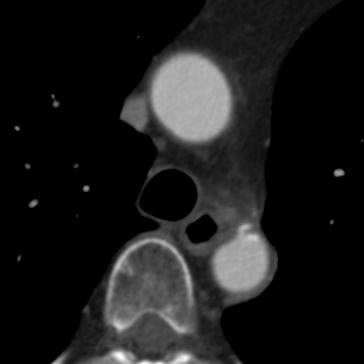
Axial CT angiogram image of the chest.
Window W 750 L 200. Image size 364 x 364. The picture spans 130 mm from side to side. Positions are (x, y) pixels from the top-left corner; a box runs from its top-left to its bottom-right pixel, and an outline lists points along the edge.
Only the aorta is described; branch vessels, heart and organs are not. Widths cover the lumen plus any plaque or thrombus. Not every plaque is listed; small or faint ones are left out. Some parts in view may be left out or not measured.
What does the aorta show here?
[{"segment": "ascending aorta", "location": "(150, 53)-(230, 142)", "finding": "single lumen, without aneurysm or stenosis", "size": "about 30 mm across"},
{"segment": "descending thoracic aorta", "location": "(212, 228)-(268, 291)", "finding": "not aneurysmal, dissected or narrowed", "size": "measuring 23 by 19 mm", "contrast-filled lumen": "near 310 HU"}]